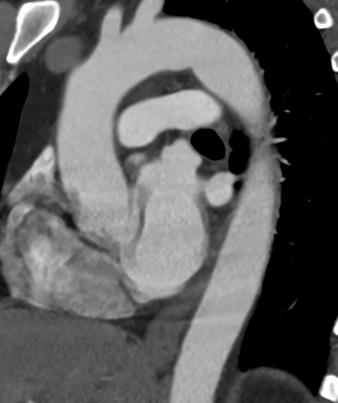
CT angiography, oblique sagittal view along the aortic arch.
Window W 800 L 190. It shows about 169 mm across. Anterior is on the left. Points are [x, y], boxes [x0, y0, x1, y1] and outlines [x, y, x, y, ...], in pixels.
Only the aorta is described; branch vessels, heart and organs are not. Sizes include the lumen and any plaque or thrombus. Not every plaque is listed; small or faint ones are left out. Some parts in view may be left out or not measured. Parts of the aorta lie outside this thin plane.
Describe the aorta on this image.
Aorta from the ascending part to the descending thoracic part outline [153, 18, 191, 19, 241, 40, 245, 52, 256, 60, 252, 65, 261, 88, 258, 128, 256, 122, 250, 125, 249, 120, 207, 88, 192, 69, 161, 69, 130, 87, 113, 112, 113, 152, 126, 188, 64, 188, 57, 138, 69, 77, 92, 55, 103, 37]: no aneurysm, dissection or stenosis, cut off-center by this plane.
Aorta from the descending thoracic part to the diaphragm outline [261, 158, 269, 170, 273, 203, 269, 243, 257, 290, 221, 366, 211, 402, 170, 402, 175, 368, 182, 352, 182, 345, 217, 264, 234, 213, 244, 194, 247, 175, 250, 174, 251, 167]: no aneurysm, dissection or stenosis, greatest width here about 24 mm.